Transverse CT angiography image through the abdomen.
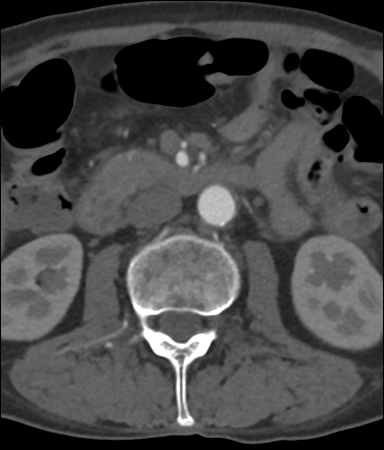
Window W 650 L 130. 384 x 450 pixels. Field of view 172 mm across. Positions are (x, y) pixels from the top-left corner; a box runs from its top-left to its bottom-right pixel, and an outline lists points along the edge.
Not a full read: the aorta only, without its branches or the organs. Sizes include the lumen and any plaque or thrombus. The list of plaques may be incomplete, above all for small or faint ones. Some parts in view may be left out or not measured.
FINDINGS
Abdominal aorta (200, 185)-(237, 225): not aneurysmal, dissected or narrowed, measuring 18 by 17 mm.
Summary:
No aneurysm, dissection or stenosis here.